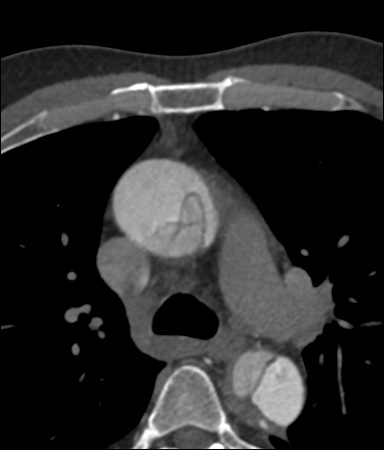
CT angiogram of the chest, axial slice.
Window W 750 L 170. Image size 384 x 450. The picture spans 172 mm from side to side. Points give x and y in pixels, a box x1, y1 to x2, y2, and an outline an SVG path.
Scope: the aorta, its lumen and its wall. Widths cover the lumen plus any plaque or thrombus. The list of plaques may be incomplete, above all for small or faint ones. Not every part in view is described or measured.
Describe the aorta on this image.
Ascending aorta: x1=116 y1=161 x2=215 y2=255
- finding: dissection
- size: measuring 47 by 40 mm
- true lumen: outline M158 225H176L170 237L172 242L182 228L192 225H200V236L194 239L196 244L190 252L185 251L179 255L156 252L155 249L163 245L159 239Z, on the posterior side; outline M189 197H195L197 200L201 218L183 222L182 217L189 206Z, on the left side
- false lumen: (x=148, y=196), about 270 HU
Descending thoracic aorta: x1=224 y1=351 x2=302 y2=426
- finding: dissection, with two lumens
- size: diameter about 35 mm
- true lumen: outline M258 351L269 353L271 357L264 362L261 373L251 378L255 380L254 387L248 389L245 395H237L233 386L234 366L243 354Z, on the right anterior side
- false lumen: outline M278 357H285L293 363L302 383V404L297 415L287 425H279L264 416L252 401V390L259 383L265 382L260 378V375L265 373L264 369L272 364L279 369L276 362Z, on the left side, near 330 HU
- non-calcified wall material: outline M230 367H233V392L240 397L251 393V401L263 416L258 423L237 413L230 406L224 391L225 375Z, along the right posterior wall
Stanford type A dissection, since it involves the ascending aorta.